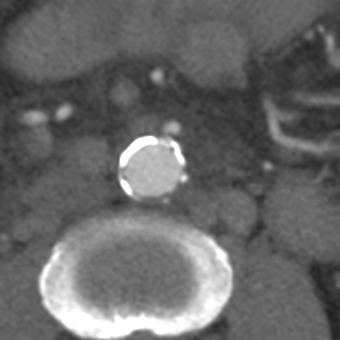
Axial CT angiography image of the abdomen.
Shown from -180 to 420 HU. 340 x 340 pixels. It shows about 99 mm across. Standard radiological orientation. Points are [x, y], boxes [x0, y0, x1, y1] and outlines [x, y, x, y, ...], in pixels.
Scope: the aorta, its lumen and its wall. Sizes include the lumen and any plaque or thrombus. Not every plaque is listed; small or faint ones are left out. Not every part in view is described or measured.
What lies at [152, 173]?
Patent lumen of the abdominal aorta.
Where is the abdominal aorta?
[119, 136, 185, 200].
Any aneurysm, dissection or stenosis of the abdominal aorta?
No aneurysm, dissection or stenosis.
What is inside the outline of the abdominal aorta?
Patent lumen: outline [159, 143, 169, 148, 181, 165, 182, 177, 171, 190, 142, 196, 119, 170, 129, 167, 136, 152], near 250 HU. Calcified plaque: [125, 185], on the right posterior side; [137, 144], on the right anterior side; [180, 158], along the left anterior wall.
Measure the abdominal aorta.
Measuring 20 by 18 mm.